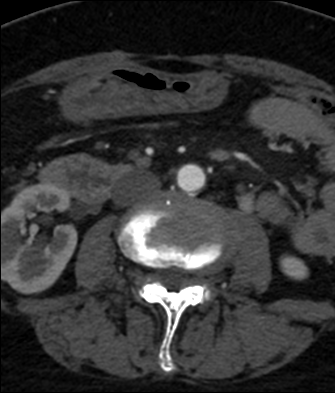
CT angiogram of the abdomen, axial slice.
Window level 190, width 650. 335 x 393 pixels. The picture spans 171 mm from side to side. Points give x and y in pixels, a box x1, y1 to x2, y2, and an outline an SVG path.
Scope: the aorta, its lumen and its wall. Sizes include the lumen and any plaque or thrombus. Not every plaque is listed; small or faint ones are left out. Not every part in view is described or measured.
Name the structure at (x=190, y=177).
Contrast-filled lumen of the abdominal aorta.
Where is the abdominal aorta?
Outline M185 165H195L202 170L203 184L194 192H188L178 185V172Z.
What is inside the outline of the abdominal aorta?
Contrast-filled lumen: about 320 HU.
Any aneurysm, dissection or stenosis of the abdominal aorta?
Single lumen, without aneurysm or stenosis.
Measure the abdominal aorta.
About 14 mm across.